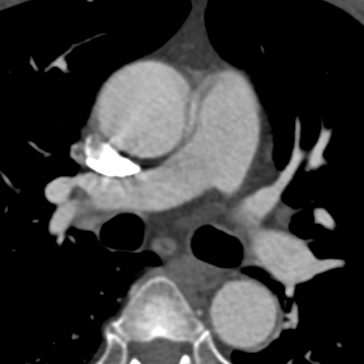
CT angiography of the chest, axial slice.
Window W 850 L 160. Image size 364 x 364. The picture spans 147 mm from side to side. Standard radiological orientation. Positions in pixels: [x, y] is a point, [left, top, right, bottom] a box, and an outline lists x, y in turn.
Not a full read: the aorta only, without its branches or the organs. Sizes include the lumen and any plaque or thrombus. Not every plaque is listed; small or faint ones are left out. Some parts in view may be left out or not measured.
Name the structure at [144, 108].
Lumen of the ascending aorta.
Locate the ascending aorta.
[98, 62, 191, 157].
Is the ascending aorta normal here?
Borderline in width, below aneurysm size; no dissection or stenosis.
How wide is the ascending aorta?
About 38 mm across.
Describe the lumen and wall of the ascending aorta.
Lumen: near 330 HU.
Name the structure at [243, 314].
Lumen of the descending thoracic aorta.
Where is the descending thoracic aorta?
[212, 281, 274, 346].
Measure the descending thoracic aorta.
Measuring 27 by 26 mm.
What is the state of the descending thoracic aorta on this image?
No aneurysm, dissection or stenosis.
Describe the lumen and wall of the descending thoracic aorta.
Lumen: near 300 HU.